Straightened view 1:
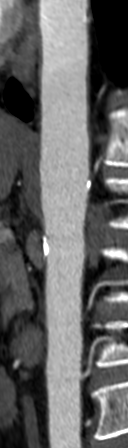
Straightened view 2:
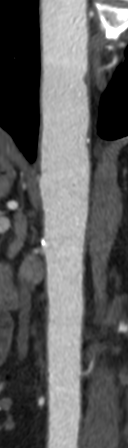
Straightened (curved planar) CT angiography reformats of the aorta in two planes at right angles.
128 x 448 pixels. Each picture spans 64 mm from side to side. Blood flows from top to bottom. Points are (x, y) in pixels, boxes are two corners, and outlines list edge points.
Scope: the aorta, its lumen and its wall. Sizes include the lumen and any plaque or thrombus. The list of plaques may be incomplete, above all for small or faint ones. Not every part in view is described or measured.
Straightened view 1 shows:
[{"segment": "aorta from the descending thoracic part to the abdominal part", "location": "outline (41, 0) (85, 0) (85, 13) (89, 19) (84, 28) (84, 122) (86, 179) (91, 183) (84, 200) (81, 227) (84, 248) (78, 280) (80, 374) (77, 436) (80, 447) (52, 447) (50, 432) (47, 371) (49, 274) (44, 251) (47, 226) (40, 183) (44, 116)", "finding": "no aneurysm, dissection or stenosis", "size": "up to about 23 mm wide on this picture", "wall calcification": "(45, 246); (88, 184)"}]
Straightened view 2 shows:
[{"segment": "aorta from the descending thoracic part to the abdominal part", "location": "outline (43, 0) (85, 0) (86, 67) (81, 80) (87, 110) (87, 142) (83, 146) (87, 156) (87, 203) (80, 253) (82, 308) (75, 447) (49, 447) (51, 307) (47, 257) (41, 251) (46, 217) (40, 184) (44, 148)", "finding": "not aneurysmal, dissected or narrowed", "size": "up to about 23 mm wide on this picture", "wall calcification": "(43, 242)"}]
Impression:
No aneurysm, dissection or stenosis here. Atherosclerosis, with calcified plaque.